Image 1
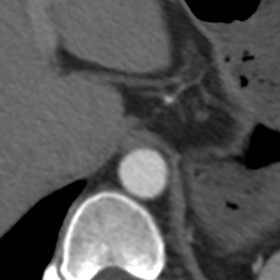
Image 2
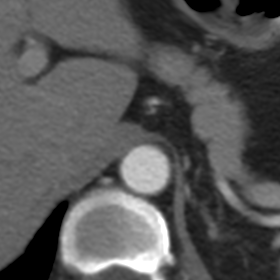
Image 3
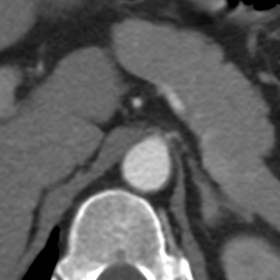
CT angiogram of the aorta, axial stack going downward.
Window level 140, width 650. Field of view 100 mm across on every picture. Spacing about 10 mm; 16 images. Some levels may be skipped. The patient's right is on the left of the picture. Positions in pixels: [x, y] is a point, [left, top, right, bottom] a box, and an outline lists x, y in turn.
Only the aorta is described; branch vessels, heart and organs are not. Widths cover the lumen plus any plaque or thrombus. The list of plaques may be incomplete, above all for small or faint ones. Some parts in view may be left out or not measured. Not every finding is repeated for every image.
Image 1. Aorta [122, 150, 162, 194]: unremarkable, diameter about 15 mm.
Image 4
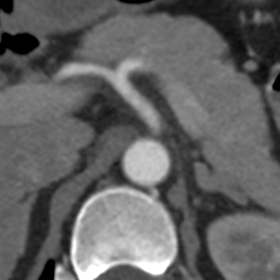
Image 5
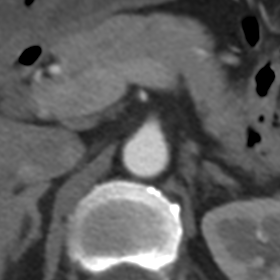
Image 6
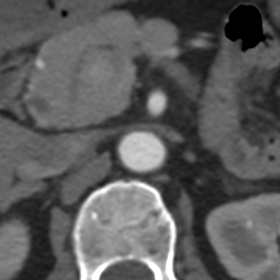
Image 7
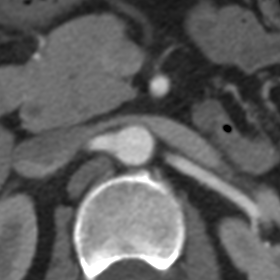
Image 4. Aorta [126, 143, 166, 181]: unremarkable, about 15 mm across.
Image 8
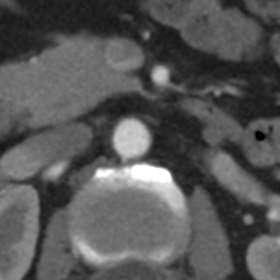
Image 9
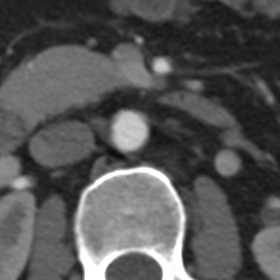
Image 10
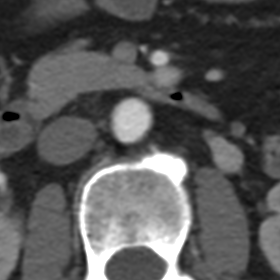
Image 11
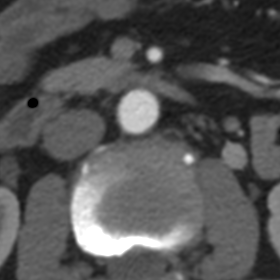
Image 9. Abdominal aorta [115, 113, 144, 147]: normal, measuring 13 by 11 mm.
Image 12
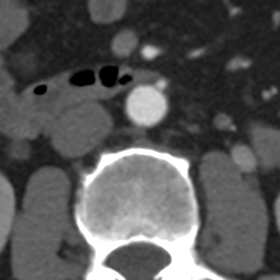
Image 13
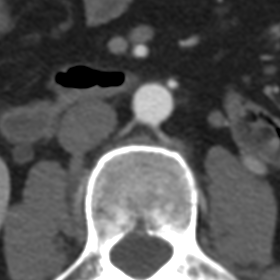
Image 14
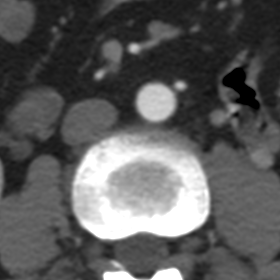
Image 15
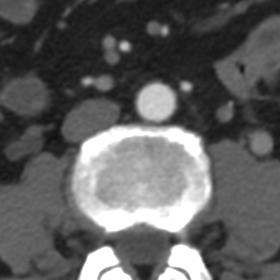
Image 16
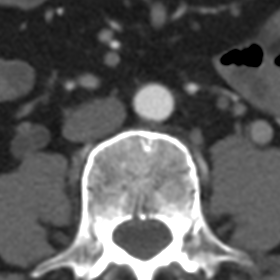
Image 13. Abdominal aorta [135, 87, 170, 121]: unremarkable, measuring 13 by 12 mm.
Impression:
Normal aorta on these images.